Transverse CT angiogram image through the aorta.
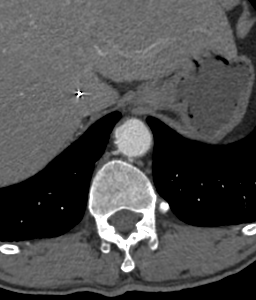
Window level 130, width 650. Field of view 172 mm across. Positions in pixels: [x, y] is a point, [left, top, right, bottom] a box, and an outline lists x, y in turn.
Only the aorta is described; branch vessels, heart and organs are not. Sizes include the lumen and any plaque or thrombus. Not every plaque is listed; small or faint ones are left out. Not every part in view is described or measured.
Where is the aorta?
Outline [131, 119, 138, 120, 149, 134, 148, 147, 143, 152, 136, 155, 125, 154, 115, 143, 116, 130].
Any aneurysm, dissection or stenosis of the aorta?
Single lumen, without aneurysm or stenosis.
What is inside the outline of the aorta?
Lumen: near 280 HU.
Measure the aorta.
24 x 23 mm.